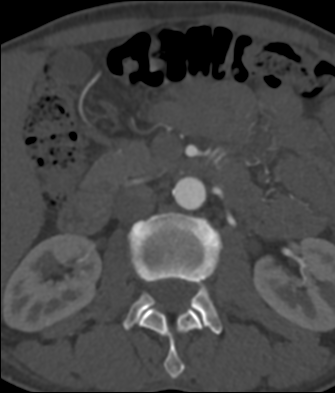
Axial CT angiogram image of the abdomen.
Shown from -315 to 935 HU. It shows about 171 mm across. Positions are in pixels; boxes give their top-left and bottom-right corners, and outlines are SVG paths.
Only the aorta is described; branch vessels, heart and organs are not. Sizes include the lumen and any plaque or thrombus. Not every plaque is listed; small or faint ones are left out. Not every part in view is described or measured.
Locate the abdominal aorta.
x1=173 y1=177 x2=205 y2=209.
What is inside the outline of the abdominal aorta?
Contrast-filled lumen: about 470 HU.
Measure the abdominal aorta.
Measuring 17 by 16 mm.
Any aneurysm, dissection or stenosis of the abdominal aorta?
Single lumen, without aneurysm or stenosis.